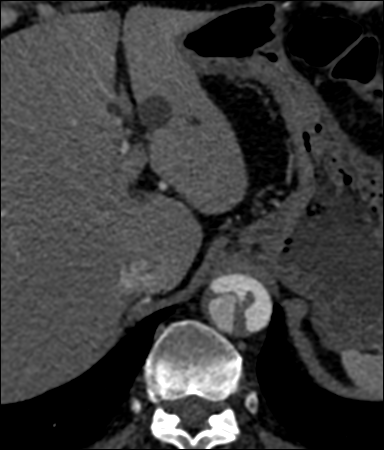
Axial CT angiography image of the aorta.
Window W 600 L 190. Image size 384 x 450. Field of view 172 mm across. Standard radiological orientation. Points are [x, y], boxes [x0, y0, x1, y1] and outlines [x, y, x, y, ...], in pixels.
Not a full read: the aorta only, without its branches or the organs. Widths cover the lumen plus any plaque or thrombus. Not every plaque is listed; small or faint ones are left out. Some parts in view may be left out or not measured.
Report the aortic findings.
Aorta: [204, 275, 270, 333]
- finding: dissected, with a true and a false lumen
- size: measuring 31 by 26 mm
- true lumen: outline [222, 296, 235, 298, 231, 330, 221, 329, 210, 312, 210, 302], on the right posterior side, about 190 HU
- false lumen: outline [228, 275, 248, 276, 266, 291, 270, 313, 260, 329, 249, 330, 246, 327, 245, 310, 255, 300, 249, 290, 243, 296, 237, 296, 234, 291, 223, 294, 213, 290, 212, 282], on the left anterior side, near 290 HU
- non-calcified wall material: outline [208, 289, 211, 289, 216, 297, 204, 305, 204, 296], on the right side; outline [247, 292, 254, 297, 243, 311, 248, 333, 233, 333, 234, 303, 238, 301, 241, 304, 246, 299], on the left posterior side